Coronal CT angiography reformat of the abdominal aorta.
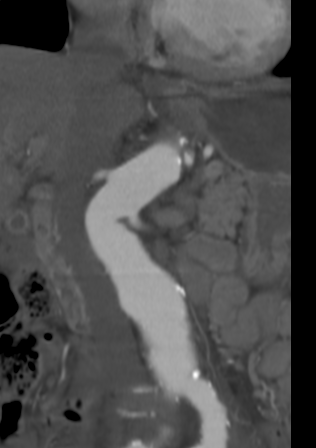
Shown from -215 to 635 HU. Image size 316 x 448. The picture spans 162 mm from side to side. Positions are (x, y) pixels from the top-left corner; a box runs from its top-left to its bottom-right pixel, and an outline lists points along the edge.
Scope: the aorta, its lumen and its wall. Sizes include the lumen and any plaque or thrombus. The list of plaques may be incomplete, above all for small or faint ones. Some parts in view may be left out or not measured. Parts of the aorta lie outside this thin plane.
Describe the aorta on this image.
Abdominal aorta outline (176, 137) (185, 140) (178, 153) (190, 155) (189, 161) (181, 165) (177, 181) (145, 203) (132, 217) (136, 220) (130, 222) (127, 218) (119, 218) (122, 225) (88, 235) (86, 209) (111, 172) (152, 145) (160, 142) (175, 145): single lumen, without aneurysm or stenosis, up to about 23 mm wide on this picture. Wall calcification: (178, 161).
Abdominal aorta outline (123, 224) (137, 236) (150, 259) (182, 285) (196, 366) (215, 388) (222, 406) (195, 406) (185, 396) (174, 400) (158, 383) (143, 354) (149, 350) (140, 327) (121, 307) (115, 285) (88, 237): aneurysmal, cut off-center by this plane. Wall calcification: (178, 288); (195, 374).